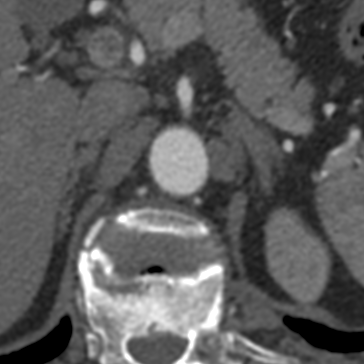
CT angiography of the aorta, axial slice.
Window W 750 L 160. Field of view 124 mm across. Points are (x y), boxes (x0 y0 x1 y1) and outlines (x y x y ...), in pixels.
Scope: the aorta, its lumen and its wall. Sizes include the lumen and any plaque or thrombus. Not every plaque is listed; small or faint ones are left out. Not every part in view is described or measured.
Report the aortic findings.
Aorta (152 129 206 191): single lumen, without aneurysm or stenosis, 22 x 19 mm. Contrast-filled lumen: about 310 HU.